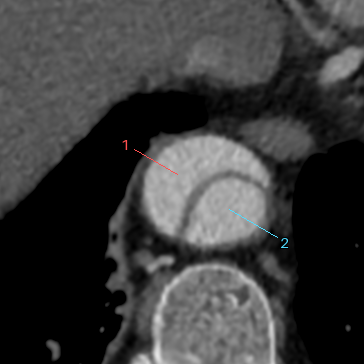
Axial CT angiography image of the chest.
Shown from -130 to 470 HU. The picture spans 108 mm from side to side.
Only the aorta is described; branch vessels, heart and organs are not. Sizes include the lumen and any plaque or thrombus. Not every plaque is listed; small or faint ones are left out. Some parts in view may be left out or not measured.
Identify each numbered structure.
1. False lumen of the descending aorta.
2. True lumen of the descending aorta.
Dissection of the descending aorta.